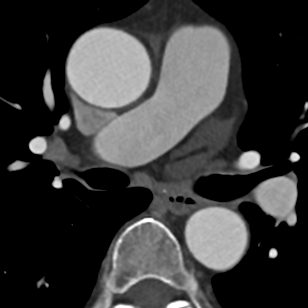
Axial CT angiogram image of the chest.
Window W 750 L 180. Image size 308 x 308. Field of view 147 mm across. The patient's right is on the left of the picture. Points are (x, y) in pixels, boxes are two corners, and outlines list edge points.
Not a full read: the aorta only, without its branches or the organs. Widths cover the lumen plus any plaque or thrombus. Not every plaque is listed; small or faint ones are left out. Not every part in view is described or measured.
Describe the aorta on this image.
Proximal ascending aorta outline (100, 28) (121, 31) (129, 35) (143, 48) (148, 57) (149, 76) (145, 89) (135, 99) (121, 106) (101, 106) (89, 102) (73, 88) (67, 75) (71, 50) (76, 42) (84, 34): borderline in width, below aneurysm size; no dissection or stenosis, about 39 mm across. Lumen: near 340 HU.
Descending thoracic aorta outline (207, 208) (226, 209) (234, 213) (243, 223) (246, 243) (240, 256) (227, 267) (209, 267) (195, 256) (186, 240) (186, 226) (191, 217) (196, 212): single lumen, without aneurysm or stenosis, measuring 30 by 28 mm. Lumen: near 340 HU.